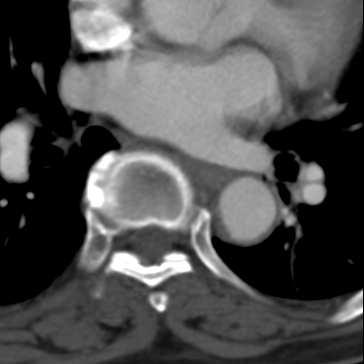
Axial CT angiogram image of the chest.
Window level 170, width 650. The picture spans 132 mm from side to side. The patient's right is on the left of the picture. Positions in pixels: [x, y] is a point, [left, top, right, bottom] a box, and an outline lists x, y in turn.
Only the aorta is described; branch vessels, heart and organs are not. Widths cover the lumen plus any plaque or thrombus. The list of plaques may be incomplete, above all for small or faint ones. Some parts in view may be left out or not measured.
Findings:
Descending aorta outline [243, 178, 252, 178, 262, 184, 276, 208, 274, 225, 259, 242, 234, 242, 222, 230, 216, 217, 216, 206, 224, 191]: no aneurysm, dissection or stenosis, diameter about 23 mm. Contrast-filled lumen: about 240 HU.
Summary:
No aneurysm, dissection or stenosis here.